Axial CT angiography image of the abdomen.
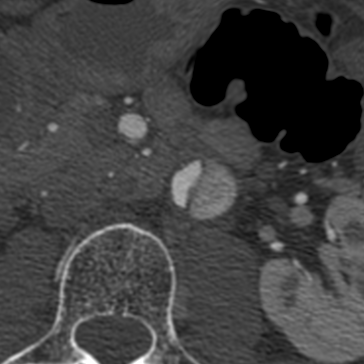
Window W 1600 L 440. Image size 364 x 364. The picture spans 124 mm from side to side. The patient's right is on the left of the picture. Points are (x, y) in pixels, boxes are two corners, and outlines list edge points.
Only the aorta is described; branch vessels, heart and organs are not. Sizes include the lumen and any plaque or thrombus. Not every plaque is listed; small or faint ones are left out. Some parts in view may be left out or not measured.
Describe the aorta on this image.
Abdominal aorta (171, 160)-(237, 218): dissected, with a true and a false lumen, 23 x 20 mm. True lumen: outline (193, 160) (201, 161) (201, 169) (186, 197) (187, 202) (181, 205) (176, 196) (171, 196) (171, 178) (179, 168) (187, 172) (187, 164), along the right wall, near 610 HU. False lumen: outline (207, 160) (222, 166) (235, 180) (237, 190) (233, 204) (225, 212) (213, 218) (195, 218) (190, 213) (192, 188) (200, 172) (208, 173), on the left side, near 340 HU.